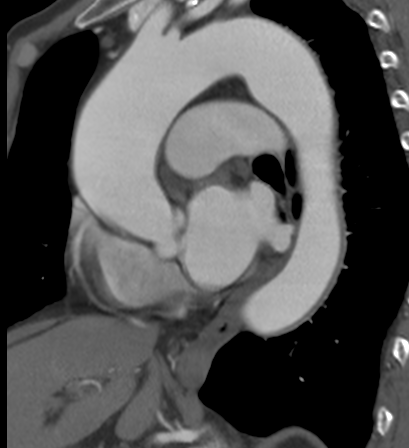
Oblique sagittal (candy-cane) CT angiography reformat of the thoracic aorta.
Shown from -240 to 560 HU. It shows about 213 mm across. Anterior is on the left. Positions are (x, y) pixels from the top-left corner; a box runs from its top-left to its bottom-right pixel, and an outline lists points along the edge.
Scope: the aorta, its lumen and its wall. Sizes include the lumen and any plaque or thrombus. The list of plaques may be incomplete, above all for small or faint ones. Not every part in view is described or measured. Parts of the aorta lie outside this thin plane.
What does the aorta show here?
Aorta from the ascending part to the descending thoracic part (74, 19)-(339, 331): dilated in the descending part, greatest width here about 42 mm.